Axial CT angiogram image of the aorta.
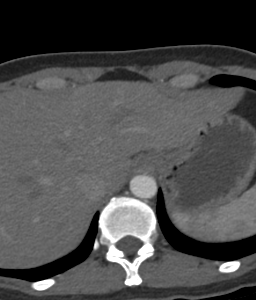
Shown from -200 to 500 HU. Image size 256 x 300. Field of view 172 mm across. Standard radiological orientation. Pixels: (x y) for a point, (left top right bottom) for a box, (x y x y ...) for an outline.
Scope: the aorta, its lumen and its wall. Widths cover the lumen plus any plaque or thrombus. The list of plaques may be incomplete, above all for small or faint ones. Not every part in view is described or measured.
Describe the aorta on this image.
Aorta (130 175 155 197): unremarkable, 18 x 15 mm.